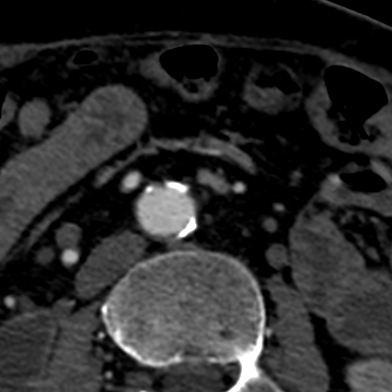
Axial CT angiogram image of the abdomen.
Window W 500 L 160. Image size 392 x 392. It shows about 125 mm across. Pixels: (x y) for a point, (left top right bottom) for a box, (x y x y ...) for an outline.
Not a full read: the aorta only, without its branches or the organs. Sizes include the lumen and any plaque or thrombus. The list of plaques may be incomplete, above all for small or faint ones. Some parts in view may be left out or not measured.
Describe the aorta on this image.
Abdominal aorta: (135 180 197 240)
- finding: no aneurysm, dissection or stenosis
- size: measuring 21 by 20 mm
- patent lumen: outline (155 187 165 187 192 199 195 216 177 232 152 234 139 221 137 202 143 193 150 193)
- calcified plaque: (149 189), along the right anterior wall; (180 187), on the left anterior side; (191 226), on the left posterior side